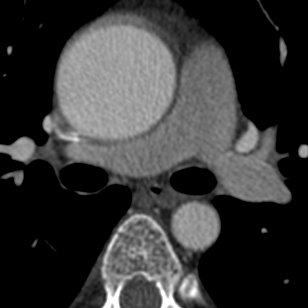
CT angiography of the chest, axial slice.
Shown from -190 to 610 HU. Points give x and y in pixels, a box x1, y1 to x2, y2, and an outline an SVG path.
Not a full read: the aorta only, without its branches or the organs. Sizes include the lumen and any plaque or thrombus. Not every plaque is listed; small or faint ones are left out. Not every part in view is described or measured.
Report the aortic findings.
Proximal ascending aorta x1=56 y1=22 x2=174 y2=142: aneurysm.
Descending thoracic aorta x1=173 y1=202 x2=218 y2=249: not aneurysmal, dissected or narrowed.